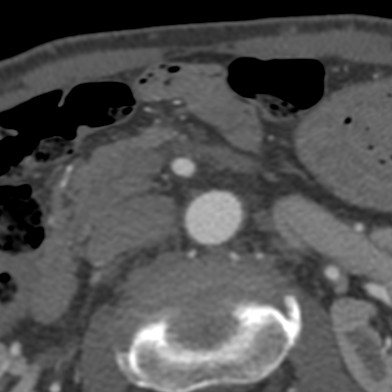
Axial CT angiography image of the abdomen.
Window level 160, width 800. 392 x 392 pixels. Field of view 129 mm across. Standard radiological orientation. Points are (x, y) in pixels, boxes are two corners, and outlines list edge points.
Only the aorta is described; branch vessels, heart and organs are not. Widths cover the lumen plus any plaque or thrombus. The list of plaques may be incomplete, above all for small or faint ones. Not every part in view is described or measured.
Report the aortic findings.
Abdominal aorta (188, 192)-(240, 242): single lumen, without aneurysm or stenosis, 18 x 16 mm. Patent lumen: near 300 HU.